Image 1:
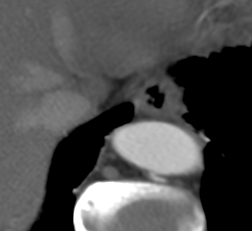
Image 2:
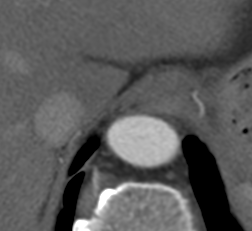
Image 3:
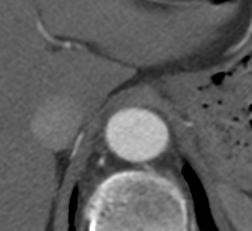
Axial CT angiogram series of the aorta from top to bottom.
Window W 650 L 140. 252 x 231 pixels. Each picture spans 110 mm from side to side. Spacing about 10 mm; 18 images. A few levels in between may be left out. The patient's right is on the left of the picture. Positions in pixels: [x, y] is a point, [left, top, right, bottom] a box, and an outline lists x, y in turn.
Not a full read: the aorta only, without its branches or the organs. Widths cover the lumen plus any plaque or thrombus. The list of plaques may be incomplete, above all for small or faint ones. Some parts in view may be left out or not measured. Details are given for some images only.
Image 1. Aorta [115, 123, 197, 176]: not aneurysmal, dissected or narrowed, cut lengthwise, about 21 mm wide.
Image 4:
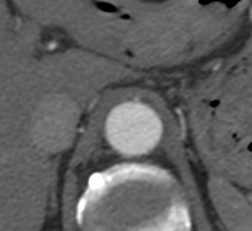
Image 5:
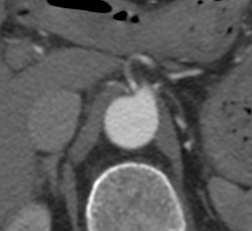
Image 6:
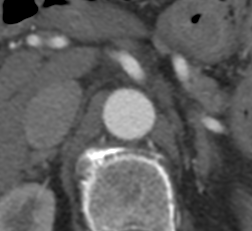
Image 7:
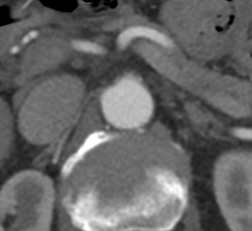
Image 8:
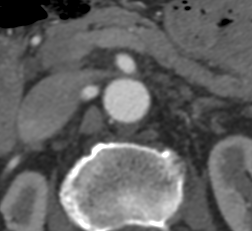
Image 6. Aorta [105, 91, 153, 137]: no aneurysm, dissection or stenosis, measuring 22 by 20 mm.
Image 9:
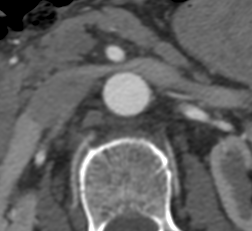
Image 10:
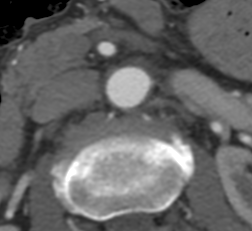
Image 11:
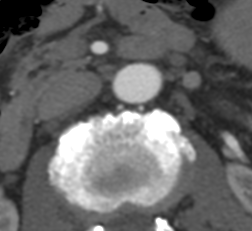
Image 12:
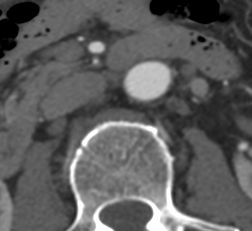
Image 9. Abdominal aorta [105, 74, 148, 113]: single lumen, without aneurysm or stenosis, about 18 mm across.
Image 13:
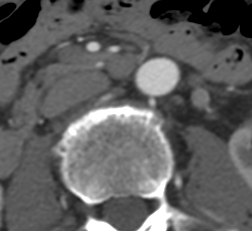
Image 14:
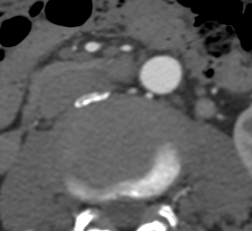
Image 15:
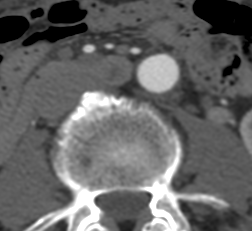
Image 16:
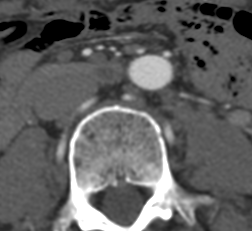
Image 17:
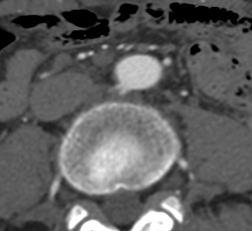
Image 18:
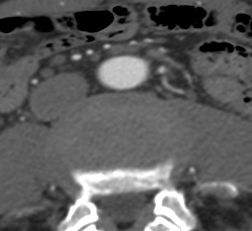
Image 15. Abdominal aorta [138, 55, 177, 90]: no aneurysm, dissection or stenosis, measuring 17 by 16 mm.
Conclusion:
No aneurysm, dissection or stenosis on these images.